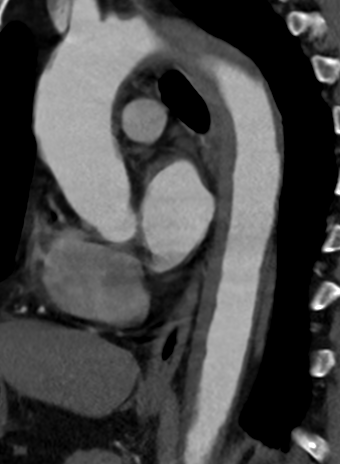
CT angiography, oblique sagittal view along the aortic arch.
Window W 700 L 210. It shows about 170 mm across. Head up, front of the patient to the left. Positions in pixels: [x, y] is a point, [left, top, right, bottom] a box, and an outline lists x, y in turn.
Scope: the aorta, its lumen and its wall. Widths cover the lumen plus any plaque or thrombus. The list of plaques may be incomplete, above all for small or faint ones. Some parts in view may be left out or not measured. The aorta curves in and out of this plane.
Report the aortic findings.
Ascending aorta: [35, 102, 132, 213]
- finding: borderline calibre; not dissected or narrowed
- size: up to about 36 mm wide on this picture
Aorta from the arch to the descending thoracic part: [36, 8, 283, 463]
- finding: non-enhancing wall thickening beside the lumen
- size: greatest width here about 38 mm
- lumen: outline [96, 9, 101, 22, 109, 15, 116, 16, 120, 20, 140, 17, 160, 40, 160, 47, 135, 64, 120, 82, 110, 105, 37, 101, 39, 81, 54, 58, 55, 50, 63, 40, 68, 43, 76, 42, 75, 37, 68, 35, 70, 18]; outline [212, 60, 236, 66, 263, 87, 274, 125, 279, 178, 272, 205, 274, 215, 259, 267, 251, 328, 236, 388, 203, 463, 186, 463, 188, 432, 198, 414, 196, 404, 207, 355, 207, 337, 222, 278, 237, 159, 233, 119, 218, 80, 211, 71]
- wall thickening: outline [131, 8, 197, 27, 248, 55, 270, 89, 281, 129, 279, 153, 262, 84, 236, 65, 211, 58, 210, 71, 233, 123, 236, 159, 185, 463, 178, 462, 178, 435, 218, 220, 222, 131, 216, 104, 183, 65, 163, 61, 129, 74, 161, 47, 137, 11, 129, 19, 115, 15, 128, 15]; outline [219, 428, 223, 429, 223, 436, 217, 463, 204, 463, 204, 457, 209, 455]